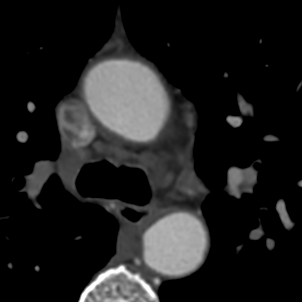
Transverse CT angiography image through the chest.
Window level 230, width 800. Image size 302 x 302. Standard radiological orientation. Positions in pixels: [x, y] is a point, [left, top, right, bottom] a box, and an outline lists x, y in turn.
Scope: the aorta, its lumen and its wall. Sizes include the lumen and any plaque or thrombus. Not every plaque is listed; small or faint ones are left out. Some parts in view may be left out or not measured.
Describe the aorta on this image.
Ascending aorta [83, 59, 164, 138]: single lumen, without aneurysm or stenosis. Contrast-filled lumen: about 340 HU.
Descending aorta [145, 213, 203, 272]: single lumen, without aneurysm or stenosis.